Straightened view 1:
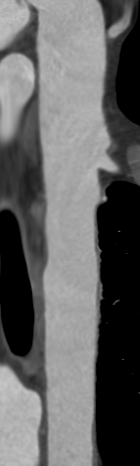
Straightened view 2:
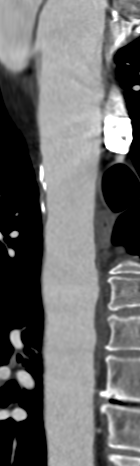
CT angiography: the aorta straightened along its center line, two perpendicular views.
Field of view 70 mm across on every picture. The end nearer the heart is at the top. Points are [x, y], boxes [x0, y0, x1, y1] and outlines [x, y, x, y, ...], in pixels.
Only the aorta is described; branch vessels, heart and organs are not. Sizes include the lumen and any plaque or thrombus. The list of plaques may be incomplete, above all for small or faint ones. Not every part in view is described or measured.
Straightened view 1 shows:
Aorta from the ascending part to the descending thoracic part [24, 0, 110, 465]: not aneurysmal, dissected or narrowed, greatest width here about 34 mm.
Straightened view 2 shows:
Aorta from the ascending part to the descending thoracic part [36, 0, 104, 465]: no aneurysm, dissection or stenosis, greatest width here about 33 mm. Calcified plaque: [41, 173]; [43, 208].
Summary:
No aneurysm, dissection or stenosis here. Atherosclerosis, with calcified plaque.